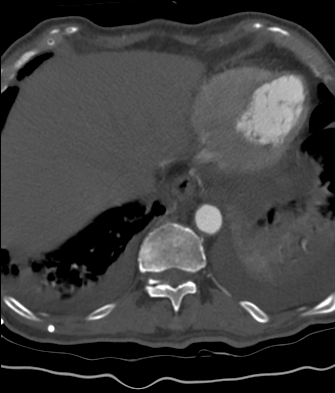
Axial CT angiogram image of the aorta.
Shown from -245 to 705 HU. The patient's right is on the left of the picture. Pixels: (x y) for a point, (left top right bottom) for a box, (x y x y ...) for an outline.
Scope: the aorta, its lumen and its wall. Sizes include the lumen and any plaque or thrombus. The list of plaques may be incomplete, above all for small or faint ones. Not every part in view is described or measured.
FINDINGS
Aorta (195 204 222 233): not aneurysmal, dissected or narrowed.
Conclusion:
No aneurysm, dissection or stenosis here.